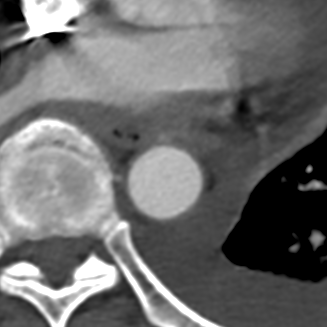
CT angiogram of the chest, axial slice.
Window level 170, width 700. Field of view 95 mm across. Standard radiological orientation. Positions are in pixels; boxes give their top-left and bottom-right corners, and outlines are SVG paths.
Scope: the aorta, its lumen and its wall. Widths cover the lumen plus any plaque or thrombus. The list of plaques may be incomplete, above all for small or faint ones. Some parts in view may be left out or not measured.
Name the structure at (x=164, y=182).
Patent lumen of the descending thoracic aorta.
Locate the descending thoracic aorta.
Outline M157 148L182 152L199 173L195 199L171 216L147 213L131 194V171L136 162Z.
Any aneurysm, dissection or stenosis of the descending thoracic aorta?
Normal.
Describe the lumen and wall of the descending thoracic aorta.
Patent lumen: about 320 HU.
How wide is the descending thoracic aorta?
Measuring 20 by 20 mm.